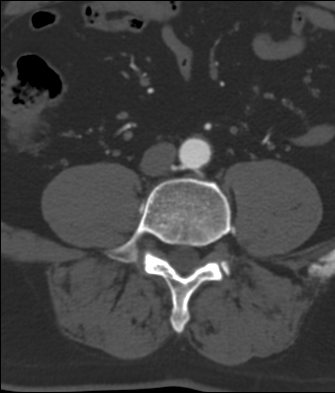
Axial CT angiography image of the abdomen.
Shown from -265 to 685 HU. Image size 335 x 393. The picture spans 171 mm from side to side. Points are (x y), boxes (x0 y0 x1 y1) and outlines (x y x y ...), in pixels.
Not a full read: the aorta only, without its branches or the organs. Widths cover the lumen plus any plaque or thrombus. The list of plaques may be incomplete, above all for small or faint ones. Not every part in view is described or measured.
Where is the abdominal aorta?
(179 139 209 168).
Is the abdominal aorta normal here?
No aneurysm, dissection or stenosis.
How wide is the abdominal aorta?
Measuring 16 by 15 mm.
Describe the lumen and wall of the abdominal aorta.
Contrast-filled lumen: about 420 HU.